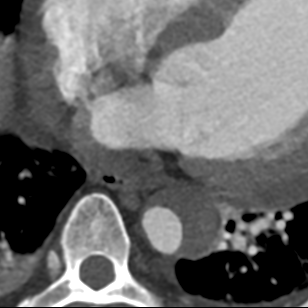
CT angiography of the chest, axial slice.
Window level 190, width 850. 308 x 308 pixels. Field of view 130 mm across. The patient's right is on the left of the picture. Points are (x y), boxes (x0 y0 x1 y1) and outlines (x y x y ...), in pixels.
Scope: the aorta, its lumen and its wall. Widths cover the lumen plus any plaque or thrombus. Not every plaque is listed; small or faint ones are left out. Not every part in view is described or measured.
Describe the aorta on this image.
Descending thoracic aorta (143 184 216 255): dissected segment, 32 x 30 mm. True lumen: outline (152 207 171 210 182 225 182 240 172 253 157 250 146 234 143 215), along the right posterior wall. Non-calcified wall material: (195 212), on the left anterior side.